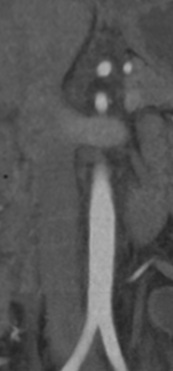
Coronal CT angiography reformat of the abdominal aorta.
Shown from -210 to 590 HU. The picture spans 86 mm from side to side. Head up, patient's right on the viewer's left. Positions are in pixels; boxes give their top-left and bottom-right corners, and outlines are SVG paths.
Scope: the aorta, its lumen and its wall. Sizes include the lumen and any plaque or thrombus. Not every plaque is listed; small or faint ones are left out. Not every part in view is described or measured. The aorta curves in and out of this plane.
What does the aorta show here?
Abdominal aorta x1=83 y1=172 x2=114 y2=335: unremarkable, greatest width here about 12 mm.